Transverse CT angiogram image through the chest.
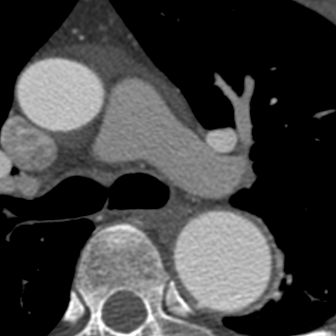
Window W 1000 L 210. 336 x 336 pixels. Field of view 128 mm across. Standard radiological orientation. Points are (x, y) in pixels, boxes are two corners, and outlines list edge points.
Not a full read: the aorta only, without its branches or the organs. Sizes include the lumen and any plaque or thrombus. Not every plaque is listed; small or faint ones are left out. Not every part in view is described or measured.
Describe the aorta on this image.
[{"segment": "ascending aorta", "location": "outline (49, 58) (62, 58) (83, 65) (100, 82) (100, 108) (76, 128) (48, 129) (40, 126) (24, 112) (18, 101) (18, 82) (22, 74) (36, 62)", "finding": "not aneurysmal, dissected or narrowed", "size": "measuring 33 by 28 mm"},
{"segment": "descending aorta", "location": "outline (213, 211) (233, 213) (250, 221) (268, 246) (270, 274) (263, 292) (238, 310) (201, 306) (176, 269) (174, 250) (179, 235) (192, 220)", "finding": "aneurysmal", "size": "diameter about 37 mm"}]